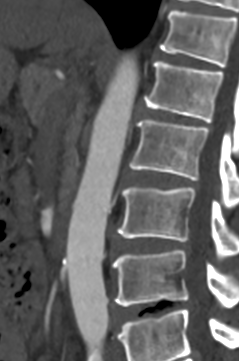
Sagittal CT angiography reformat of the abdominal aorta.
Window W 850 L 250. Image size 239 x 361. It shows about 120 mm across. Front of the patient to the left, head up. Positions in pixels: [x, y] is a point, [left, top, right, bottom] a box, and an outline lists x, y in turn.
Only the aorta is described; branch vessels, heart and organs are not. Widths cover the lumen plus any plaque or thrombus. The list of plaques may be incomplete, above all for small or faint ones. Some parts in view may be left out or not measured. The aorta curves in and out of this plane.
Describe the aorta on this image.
Aorta from the diaphragm to the abdominal part outline [124, 58, 133, 61, 137, 77, 104, 228, 101, 277, 108, 300, 108, 321, 101, 342, 86, 342, 75, 317, 66, 263, 58, 261, 66, 257, 73, 203, 88, 160, 94, 120]: not aneurysmal, dissected or narrowed, up to about 18 mm wide on this picture.